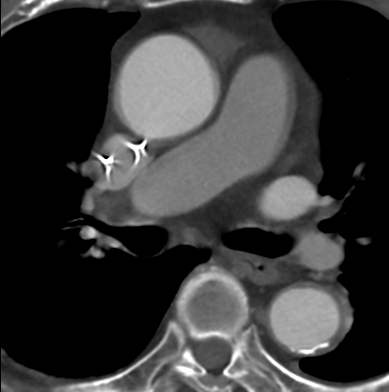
CT angiography of the chest, axial slice.
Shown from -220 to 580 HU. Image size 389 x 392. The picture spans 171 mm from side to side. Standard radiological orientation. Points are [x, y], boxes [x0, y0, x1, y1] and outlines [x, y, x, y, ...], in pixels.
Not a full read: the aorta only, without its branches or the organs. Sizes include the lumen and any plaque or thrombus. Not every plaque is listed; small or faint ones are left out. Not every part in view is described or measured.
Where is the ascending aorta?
[120, 36, 213, 137].
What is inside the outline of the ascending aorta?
Contrast-filled lumen: near 320 HU.
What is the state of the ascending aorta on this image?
Mild dilatation; no dissection or stenosis.
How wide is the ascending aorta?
Diameter about 43 mm.
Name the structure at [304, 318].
Contrast-filled lumen of the descending aorta.
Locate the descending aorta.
[271, 289, 337, 355].
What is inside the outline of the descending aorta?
Contrast-filled lumen: near 300 HU. Wall calcification: [307, 351], on the left posterior side.
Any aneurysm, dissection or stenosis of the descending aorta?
No aneurysm, dissection or stenosis.
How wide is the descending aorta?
Diameter about 30 mm.